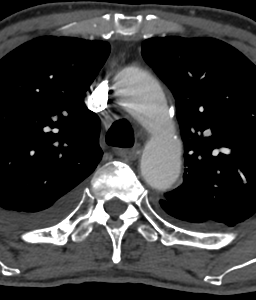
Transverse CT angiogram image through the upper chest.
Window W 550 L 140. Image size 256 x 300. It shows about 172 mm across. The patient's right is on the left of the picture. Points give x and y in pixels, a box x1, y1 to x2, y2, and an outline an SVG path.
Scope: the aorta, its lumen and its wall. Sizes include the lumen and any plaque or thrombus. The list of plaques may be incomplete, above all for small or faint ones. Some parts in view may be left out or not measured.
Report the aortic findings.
[{"segment": "aortic arch", "location": "outline M128 67H137L147 72L158 83L165 101L173 106L174 117L172 123L174 133L178 137L180 143V167L175 180L164 189H158L151 186L141 174V158L151 134L120 103V97L115 93V76Z", "finding": "no aneurysm, dissection or stenosis", "size": "seen along its length, about 28 mm in width", "wall calcification": "(x=171, y=112); (x=175, y=137)"}]